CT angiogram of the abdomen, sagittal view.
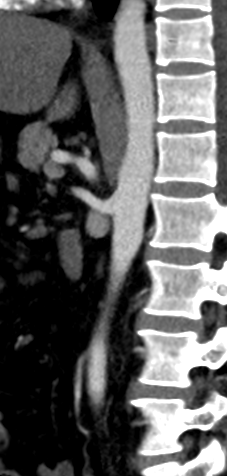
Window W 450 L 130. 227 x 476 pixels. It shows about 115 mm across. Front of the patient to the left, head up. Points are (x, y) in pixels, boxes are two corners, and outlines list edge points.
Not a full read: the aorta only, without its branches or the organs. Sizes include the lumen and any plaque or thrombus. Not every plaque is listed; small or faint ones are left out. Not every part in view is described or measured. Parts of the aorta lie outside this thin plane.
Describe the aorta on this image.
Aorta from the descending thoracic part to the abdominal part: outline (123, 0) (143, 2) (145, 46) (154, 96) (154, 169) (141, 221) (140, 241) (126, 269) (118, 272) (114, 265) (116, 214) (106, 211) (104, 203) (119, 185) (118, 168) (128, 138) (127, 109) (113, 38) (116, 15)
- finding: normal
- size: greatest width here about 18 mm
Abdominal aorta: outline (94, 344) (103, 346) (103, 375) (101, 376) (103, 382) (100, 391) (93, 391) (90, 382) (90, 367) (93, 364) (91, 351)
- finding: unremarkable
- size: only partly in this plane